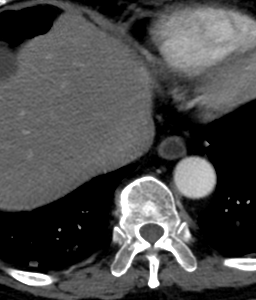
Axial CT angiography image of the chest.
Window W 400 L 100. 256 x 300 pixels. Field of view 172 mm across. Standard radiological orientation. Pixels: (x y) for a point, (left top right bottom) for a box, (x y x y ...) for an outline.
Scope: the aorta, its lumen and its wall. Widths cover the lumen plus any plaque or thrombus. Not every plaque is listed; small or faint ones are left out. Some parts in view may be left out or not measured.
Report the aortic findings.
Descending thoracic aorta: (175 158 214 196)
- finding: single lumen, without aneurysm or stenosis
- size: measuring 27 by 26 mm